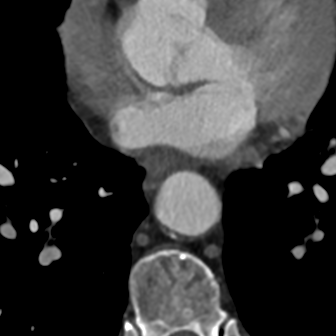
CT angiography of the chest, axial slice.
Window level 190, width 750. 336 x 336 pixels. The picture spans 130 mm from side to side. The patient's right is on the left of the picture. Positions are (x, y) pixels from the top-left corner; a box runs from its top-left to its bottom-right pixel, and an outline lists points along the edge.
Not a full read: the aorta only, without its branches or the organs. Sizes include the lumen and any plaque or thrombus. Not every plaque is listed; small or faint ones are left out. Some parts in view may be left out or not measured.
Aorta:
Descending aorta (157, 173)-(217, 238): single lumen, without aneurysm or stenosis, measuring 26 by 23 mm. Lumen: near 290 HU. Non-calcified plaque or thrombus: (181, 235), on the posterior side.
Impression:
No aneurysm, dissection or stenosis here. Atherosclerosis, with non-calcified plaque or thrombus.